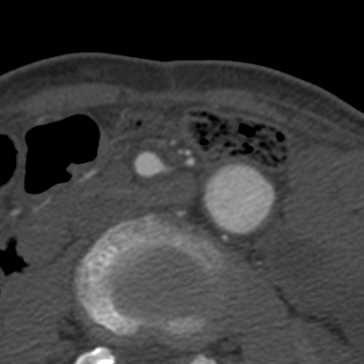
Transverse CT angiography image through the abdomen.
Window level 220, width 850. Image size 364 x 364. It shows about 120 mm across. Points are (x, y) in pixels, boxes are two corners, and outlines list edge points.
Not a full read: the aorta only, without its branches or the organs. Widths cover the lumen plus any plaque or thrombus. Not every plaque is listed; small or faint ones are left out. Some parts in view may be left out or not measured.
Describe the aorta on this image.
Abdominal aorta (206, 165)-(272, 233): no aneurysm, dissection or stenosis, diameter about 22 mm.